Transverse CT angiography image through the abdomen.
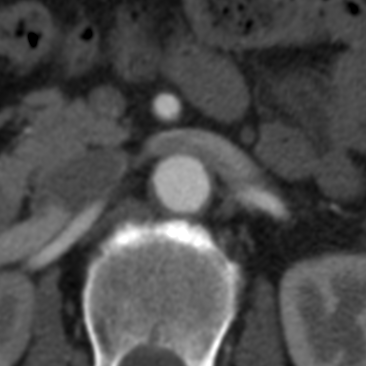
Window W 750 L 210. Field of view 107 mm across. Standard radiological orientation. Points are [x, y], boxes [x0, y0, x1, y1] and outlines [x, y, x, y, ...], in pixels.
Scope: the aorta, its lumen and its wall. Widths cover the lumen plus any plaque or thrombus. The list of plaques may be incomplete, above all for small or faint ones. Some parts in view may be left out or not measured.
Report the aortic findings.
Abdominal aorta [147, 154, 208, 212]: single lumen, without aneurysm or stenosis, diameter about 18 mm. Contrast-filled lumen: about 330 HU. Non-calcified plaque or thrombus: [151, 189], on the right side.